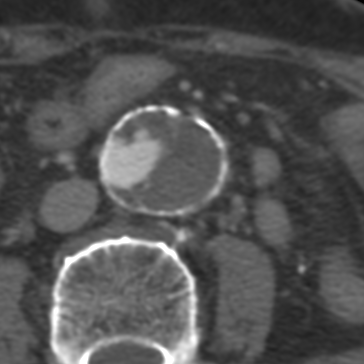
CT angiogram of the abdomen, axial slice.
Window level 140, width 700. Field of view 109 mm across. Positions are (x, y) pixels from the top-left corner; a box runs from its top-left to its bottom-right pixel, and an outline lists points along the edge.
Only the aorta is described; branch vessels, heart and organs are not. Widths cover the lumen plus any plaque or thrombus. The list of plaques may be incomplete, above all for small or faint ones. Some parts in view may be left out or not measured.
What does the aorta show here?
Abdominal aorta outline (158, 105) (183, 105) (197, 110) (226, 144) (226, 187) (212, 203) (205, 203) (183, 217) (152, 217) (122, 208) (106, 192) (101, 180) (99, 155) (110, 131) (129, 112): aneurysm, about 34 mm wide, cut at a slant. Contrast-filled lumen: (128, 164), on the right side. Non-calcified wall material: outline (184, 107) (215, 142) (215, 180) (198, 208) (138, 212) (111, 188) (129, 188) (143, 179) (160, 146) (145, 131) (138, 131) (129, 145) (118, 134) (143, 114) (167, 112) (172, 121). Wall calcification: (104, 158), on the right side; (170, 110), on the anterior side.